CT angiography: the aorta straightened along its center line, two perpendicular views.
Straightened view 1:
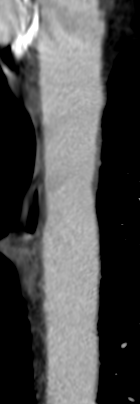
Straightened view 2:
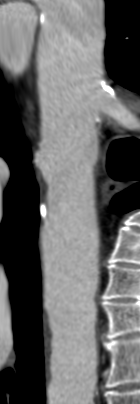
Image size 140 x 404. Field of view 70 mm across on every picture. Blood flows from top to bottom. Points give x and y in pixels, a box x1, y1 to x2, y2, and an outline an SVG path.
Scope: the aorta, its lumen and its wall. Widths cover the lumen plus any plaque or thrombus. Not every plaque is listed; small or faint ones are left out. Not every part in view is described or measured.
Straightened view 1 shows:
Aorta from the ascending part to the descending thoracic part outline M36 0H96L103 23L99 58L102 103L95 136L101 139L95 145L99 148V159L93 166L91 177L98 263L94 403H44L47 320L42 239L48 206L45 127L39 83L41 68L36 47L39 27Z: single lumen, without aneurysm or stenosis, greatest width here about 32 mm.
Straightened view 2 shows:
Aorta from the ascending part to the descending thoracic part outline M32 0H102V77L114 93L101 109L92 168L99 240L94 296L95 403H45L40 315L48 312L41 204L47 202L49 185L34 156L42 137L36 60L41 27L37 25L39 8Z: not aneurysmal, dissected or narrowed, up to about 33 mm wide on this picture. Non-calcified plaque or thrombus: (x=48, y=335). Wall calcification: (x=42, y=18); (x=43, y=210); (x=108, y=89).
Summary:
No aneurysm, dissection or stenosis here. Atherosclerosis, with calcified plaque and non-calcified plaque or thrombus.